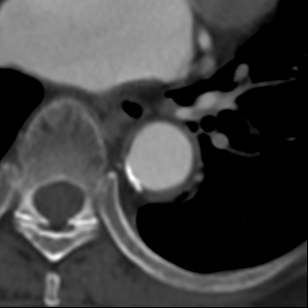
Transverse CT angiography image through the chest.
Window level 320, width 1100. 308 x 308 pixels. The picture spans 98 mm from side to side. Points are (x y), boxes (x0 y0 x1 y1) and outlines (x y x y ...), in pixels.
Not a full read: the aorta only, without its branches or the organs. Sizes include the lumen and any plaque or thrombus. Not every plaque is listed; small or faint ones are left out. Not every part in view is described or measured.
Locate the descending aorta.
(123 121 191 189).
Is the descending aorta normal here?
Single lumen, without aneurysm or stenosis.
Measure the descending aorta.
Diameter about 22 mm.
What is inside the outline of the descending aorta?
Lumen: about 460 HU. Calcified plaque: (132 178), along the right posterior wall.